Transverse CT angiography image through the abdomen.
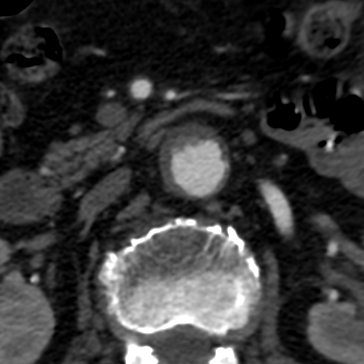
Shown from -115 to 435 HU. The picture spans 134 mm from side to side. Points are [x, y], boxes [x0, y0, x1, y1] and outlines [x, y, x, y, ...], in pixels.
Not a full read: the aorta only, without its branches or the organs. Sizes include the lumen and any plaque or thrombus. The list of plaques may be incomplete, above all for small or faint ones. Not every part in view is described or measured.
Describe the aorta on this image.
Abdominal aorta: [161, 125, 229, 194]
- finding: mildly dilated
- size: diameter about 26 mm
- lumen: outline [208, 140, 218, 146, 220, 159, 226, 167, 210, 192, 191, 194, 175, 182, 171, 161, 173, 155, 183, 151, 187, 145, 198, 145], on the left posterior side
- non-calcified plaque or thrombus: [185, 136], on the right anterior side